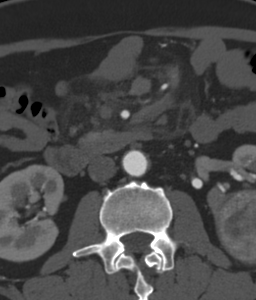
CT angiogram of the abdomen, axial slice.
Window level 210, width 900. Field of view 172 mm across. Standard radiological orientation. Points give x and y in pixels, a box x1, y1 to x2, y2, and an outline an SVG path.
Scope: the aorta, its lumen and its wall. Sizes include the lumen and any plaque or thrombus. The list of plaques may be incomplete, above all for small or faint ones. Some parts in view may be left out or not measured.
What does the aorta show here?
Abdominal aorta: x1=123 y1=150 x2=149 y2=175
- finding: no aneurysm, dissection or stenosis
- size: about 18 mm across